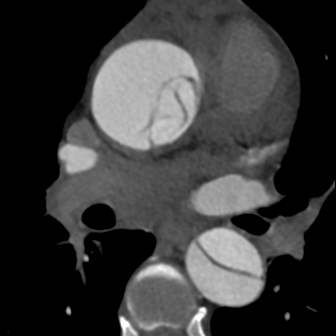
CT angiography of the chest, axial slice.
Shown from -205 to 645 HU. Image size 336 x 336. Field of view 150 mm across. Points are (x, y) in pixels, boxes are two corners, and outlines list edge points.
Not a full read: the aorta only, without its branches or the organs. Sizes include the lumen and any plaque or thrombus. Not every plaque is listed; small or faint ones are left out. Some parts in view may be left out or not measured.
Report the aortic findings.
Ascending aorta: (93, 42)-(198, 149)
- finding: dissection, with two lumens
- size: measuring 50 by 46 mm
- true lumen: (167, 119), along the left posterior wall
- false lumen: outline (135, 42) (170, 43) (176, 46) (181, 58) (191, 60) (195, 69) (192, 75) (175, 68) (177, 74) (170, 75) (168, 83) (153, 98) (147, 114) (146, 126) (152, 132) (147, 149) (112, 138) (93, 113) (94, 83) (100, 69) (115, 51), on the right anterior side, near 390 HU
Descending thoracic aorta: (187, 228)-(261, 305)
- finding: dissected, with a true and a false lumen
- size: measuring 37 by 31 mm
- true lumen: outline (216, 228) (235, 232) (255, 249) (260, 258) (260, 274) (227, 266) (215, 260) (202, 247) (198, 238) (204, 232), along the anterior wall
- false lumen: outline (190, 249) (197, 249) (209, 264) (222, 270) (258, 279) (260, 288) (257, 294) (248, 302) (239, 305) (227, 305) (207, 297) (187, 270) (187, 252), along the posterior wall, about 390 HU
The ascending aorta is involved: Stanford type A.